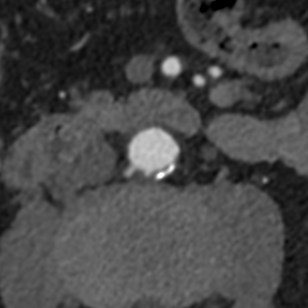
Transverse CT angiogram image through the abdomen.
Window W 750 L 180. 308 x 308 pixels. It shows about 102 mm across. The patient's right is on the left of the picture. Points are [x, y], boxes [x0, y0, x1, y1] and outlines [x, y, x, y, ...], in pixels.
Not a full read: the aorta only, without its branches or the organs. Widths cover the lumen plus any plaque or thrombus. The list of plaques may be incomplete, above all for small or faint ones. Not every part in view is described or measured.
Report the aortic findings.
Abdominal aorta [130, 129, 177, 177]: single lumen, without aneurysm or stenosis, about 16 mm across. Wall calcification: [160, 175], on the left posterior side.